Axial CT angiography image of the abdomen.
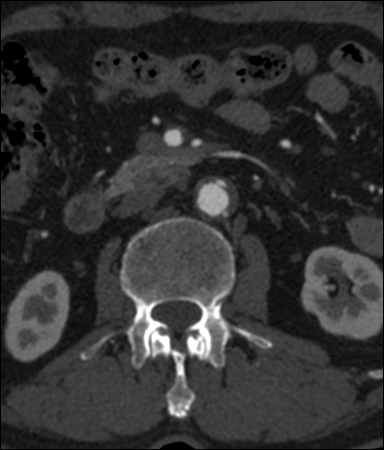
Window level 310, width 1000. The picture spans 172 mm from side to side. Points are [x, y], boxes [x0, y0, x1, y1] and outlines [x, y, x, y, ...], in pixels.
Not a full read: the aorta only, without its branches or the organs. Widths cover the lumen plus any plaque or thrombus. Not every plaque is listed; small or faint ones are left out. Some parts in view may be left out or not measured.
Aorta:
Abdominal aorta outline [207, 177, 215, 177, 236, 189, 239, 206, 233, 212, 210, 215, 198, 206, 194, 200, 194, 190, 197, 184]: no aneurysm, dissection or stenosis, short axis about 16 mm (oblique cut). Patent lumen: about 460 HU.
Impression:
No aneurysm, dissection or stenosis here.